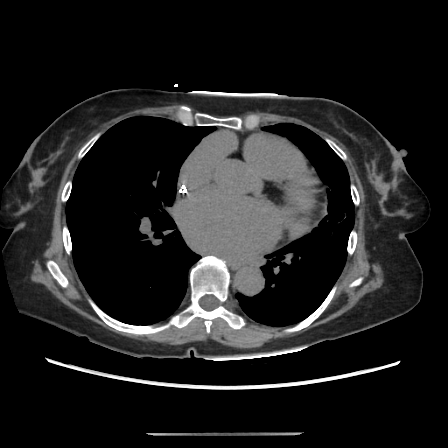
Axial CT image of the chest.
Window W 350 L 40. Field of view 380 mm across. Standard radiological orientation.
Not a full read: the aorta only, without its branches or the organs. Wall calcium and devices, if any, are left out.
Aortic parts shown: proximal ascending aorta and descending aorta.
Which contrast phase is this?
This is an unenhanced scan. The aortic blood measures about 40 HU.
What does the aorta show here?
No aortic aneurysm.